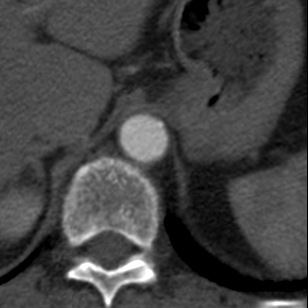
CT angiogram of the aorta, axial slice.
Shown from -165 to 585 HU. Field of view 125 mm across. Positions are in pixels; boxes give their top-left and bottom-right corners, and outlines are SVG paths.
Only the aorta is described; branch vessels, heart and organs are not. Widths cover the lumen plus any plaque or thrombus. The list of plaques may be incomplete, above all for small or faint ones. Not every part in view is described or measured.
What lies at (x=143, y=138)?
Lumen of the aorta.
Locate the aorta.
Outline M138 115H147L158 122L165 135L162 152L152 159H137L122 144V127Z.
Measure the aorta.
19 x 18 mm.
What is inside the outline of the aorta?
Lumen: near 320 HU.
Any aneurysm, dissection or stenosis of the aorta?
Single lumen, without aneurysm or stenosis.